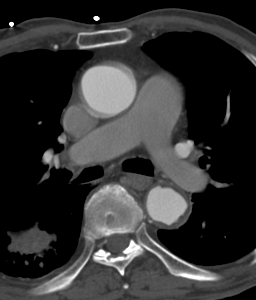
CT angiography of the chest, axial slice.
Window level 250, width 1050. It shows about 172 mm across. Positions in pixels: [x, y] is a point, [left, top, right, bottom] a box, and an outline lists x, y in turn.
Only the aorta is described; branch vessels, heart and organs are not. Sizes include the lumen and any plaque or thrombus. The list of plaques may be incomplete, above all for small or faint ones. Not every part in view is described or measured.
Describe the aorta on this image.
Ascending aorta: [82, 66, 134, 113]
- finding: no aneurysm, dissection or stenosis
- size: diameter about 34 mm
Descending aorta: [147, 187, 186, 223]
- finding: not aneurysmal, dissected or narrowed
- size: 28 x 24 mm